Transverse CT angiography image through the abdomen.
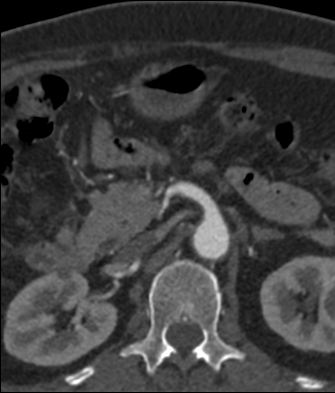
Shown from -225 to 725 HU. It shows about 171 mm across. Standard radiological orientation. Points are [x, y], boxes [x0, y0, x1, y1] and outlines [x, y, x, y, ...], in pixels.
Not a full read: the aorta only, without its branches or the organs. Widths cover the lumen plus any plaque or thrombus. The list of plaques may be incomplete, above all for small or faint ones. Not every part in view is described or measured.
Findings:
Abdominal aorta [194, 217, 228, 258]: single lumen, without aneurysm or stenosis, 22 x 18 mm. Patent lumen: near 450 HU.
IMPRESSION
No aneurysm, dissection or stenosis here.